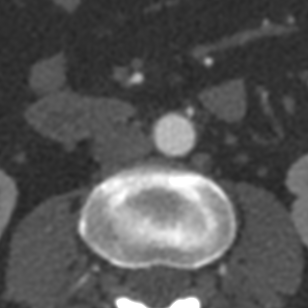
CT angiography of the abdomen, axial slice.
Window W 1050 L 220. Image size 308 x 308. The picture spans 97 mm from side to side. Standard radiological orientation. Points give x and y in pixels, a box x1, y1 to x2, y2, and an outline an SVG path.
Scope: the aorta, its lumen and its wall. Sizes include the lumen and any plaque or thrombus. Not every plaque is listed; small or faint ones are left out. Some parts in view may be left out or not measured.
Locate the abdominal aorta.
x1=152 y1=113 x2=194 y2=155.
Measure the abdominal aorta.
About 14 mm across.
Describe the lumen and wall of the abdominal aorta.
Patent lumen: near 440 HU.
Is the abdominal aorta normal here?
Normal.